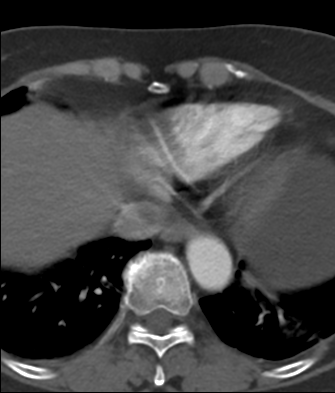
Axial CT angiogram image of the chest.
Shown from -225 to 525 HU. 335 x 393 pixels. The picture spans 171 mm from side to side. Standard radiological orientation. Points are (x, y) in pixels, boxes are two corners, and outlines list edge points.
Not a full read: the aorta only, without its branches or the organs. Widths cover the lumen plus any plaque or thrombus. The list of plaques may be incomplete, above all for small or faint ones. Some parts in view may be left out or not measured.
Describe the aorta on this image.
Descending thoracic aorta: (187, 236)-(231, 289)
- finding: single lumen, without aneurysm or stenosis
- size: short axis about 22 mm (oblique cut)